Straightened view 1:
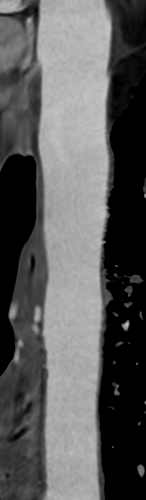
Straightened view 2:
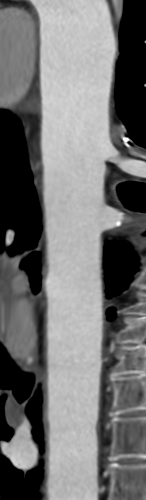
CT angiogram: the aorta straightened along its center line, two perpendicular views.
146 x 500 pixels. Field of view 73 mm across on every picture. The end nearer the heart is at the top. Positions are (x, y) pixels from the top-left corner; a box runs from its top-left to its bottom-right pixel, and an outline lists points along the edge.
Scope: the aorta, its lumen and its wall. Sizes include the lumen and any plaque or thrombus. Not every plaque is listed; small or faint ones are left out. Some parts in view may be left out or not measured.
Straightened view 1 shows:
Aorta from the ascending part to the descending thoracic part (36, 0)-(112, 499): borderline calibre in the ascending part; not dissected or narrowed, up to about 37 mm wide on this picture.
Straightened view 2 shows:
Aorta from the ascending part to the descending thoracic part (29, 0)-(122, 499): slightly wide in the ascending part (borderline), with no dissection or stenosis, up to about 38 mm wide on this picture.
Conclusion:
Borderline calibre of the ascending aorta.